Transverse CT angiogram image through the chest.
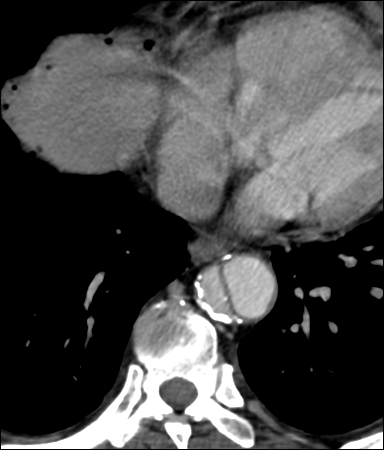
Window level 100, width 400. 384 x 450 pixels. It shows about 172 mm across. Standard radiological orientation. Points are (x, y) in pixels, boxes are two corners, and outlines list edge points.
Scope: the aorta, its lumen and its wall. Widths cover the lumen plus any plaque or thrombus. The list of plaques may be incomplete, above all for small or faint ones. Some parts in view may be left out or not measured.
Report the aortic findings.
Descending aorta outline (235, 257) (257, 258) (267, 268) (273, 277) (272, 296) (266, 309) (257, 317) (232, 321) (215, 320) (198, 305) (195, 279) (200, 273) (207, 272) (212, 267) (221, 267): dissection, measuring 36 by 28 mm. True lumen: outline (212, 267) (218, 267) (223, 290) (221, 297) (228, 305) (227, 312) (213, 311) (203, 298) (205, 288) (201, 285) (201, 275), on the right side. False lumen: outline (235, 257) (257, 258) (273, 277) (272, 296) (266, 309) (257, 317) (239, 314) (231, 300) (230, 290) (225, 282) (224, 265), on the left side, near 190 HU. Calcified plaque: (199, 277), along the right wall; (223, 317), on the right posterior side.